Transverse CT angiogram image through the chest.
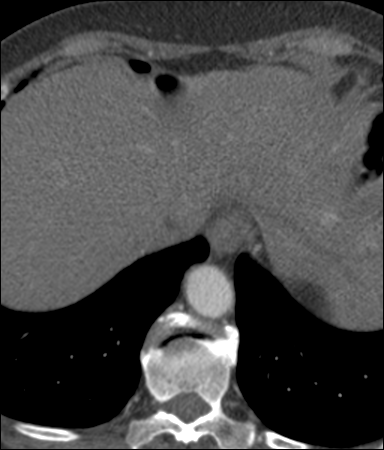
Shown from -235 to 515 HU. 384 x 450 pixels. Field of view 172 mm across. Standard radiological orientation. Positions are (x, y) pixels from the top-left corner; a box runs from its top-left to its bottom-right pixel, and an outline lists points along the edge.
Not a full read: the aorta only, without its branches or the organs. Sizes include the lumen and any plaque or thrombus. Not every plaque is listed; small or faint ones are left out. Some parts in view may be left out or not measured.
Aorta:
Descending thoracic aorta outline (204, 267) (221, 273) (228, 283) (230, 303) (218, 315) (199, 312) (189, 300) (189, 278) (193, 272): single lumen, without aneurysm or stenosis, 23 x 19 mm. Lumen: near 280 HU.
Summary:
No aneurysm, dissection or stenosis here.